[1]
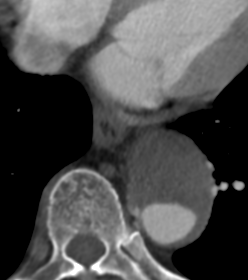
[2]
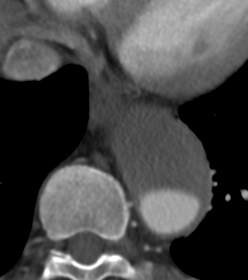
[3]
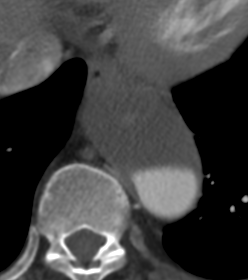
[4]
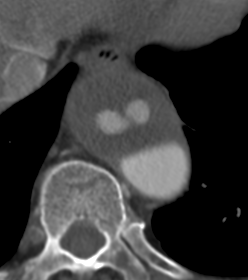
Axial CT angiography series of the aorta from top to bottom.
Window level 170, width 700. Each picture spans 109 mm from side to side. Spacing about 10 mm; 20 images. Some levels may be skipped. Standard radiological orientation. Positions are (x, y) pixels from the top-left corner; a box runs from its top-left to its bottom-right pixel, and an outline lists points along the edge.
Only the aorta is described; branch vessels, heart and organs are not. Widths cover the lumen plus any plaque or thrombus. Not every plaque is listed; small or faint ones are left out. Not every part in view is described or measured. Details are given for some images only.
Image 3. Descending thoracic aorta (86, 91)-(199, 216): dissection, cut lengthwise, about 35 mm wide. True lumen: (167, 192). Non-calcified wall material: (135, 131).
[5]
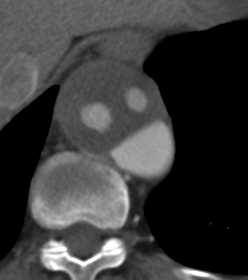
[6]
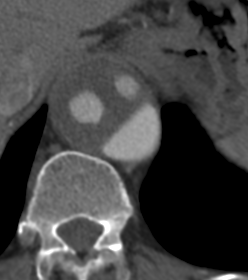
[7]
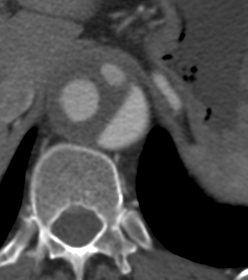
Image 6. Aorta (51, 57)-(158, 158): dissection, with two lumens, measuring 51 by 41 mm. True lumen: (137, 138), along the left posterior wall. False lumen: (87, 108), on the right side, near 210 HU. Non-calcified wall material: (100, 80), along the right anterior wall.
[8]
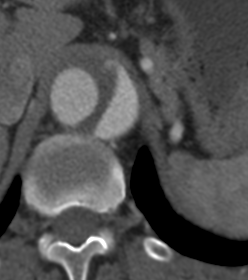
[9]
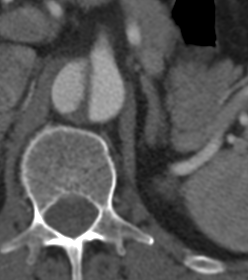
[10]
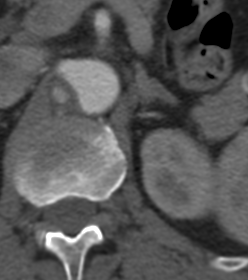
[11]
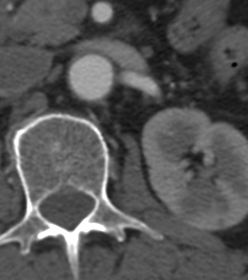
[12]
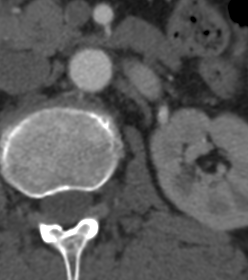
Image 10. Aorta (52, 60)-(117, 115): dissection, 29 x 24 mm. True lumen: (94, 96), along the left posterior wall. Non-calcified wall material: (70, 103), on the right posterior side.
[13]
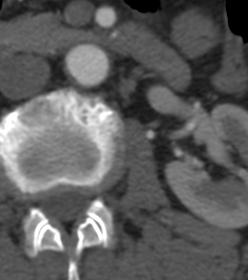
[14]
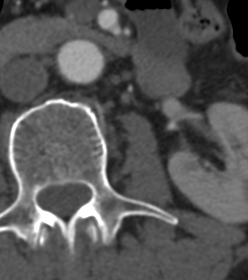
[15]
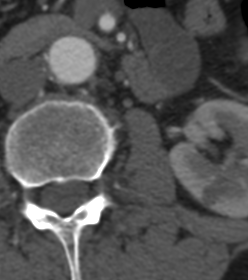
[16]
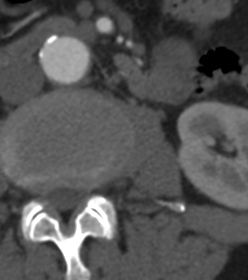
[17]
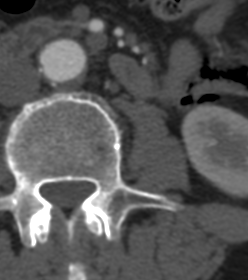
Image 17. Abdominal aorta (39, 40)-(86, 86): no aneurysm, dissection or stenosis, about 21 mm across. Lumen: (63, 60). Non-calcified wall material: (72, 81), on the left posterior side.
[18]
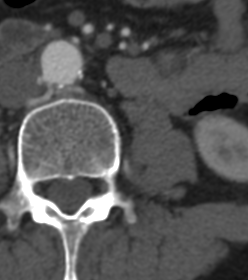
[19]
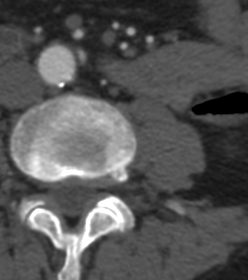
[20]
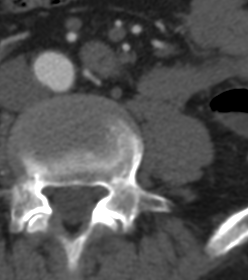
Image 20. Abdominal aorta (34, 52)-(73, 90): single lumen, without aneurysm or stenosis, measuring 19 by 15 mm.
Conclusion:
Dissection of the descending thoracic aorta, seen from images 1 to 10, widest on image 6 (short axis about 41 mm). Calcified plaque and non-calcified plaque or thrombus.